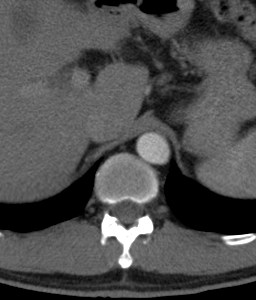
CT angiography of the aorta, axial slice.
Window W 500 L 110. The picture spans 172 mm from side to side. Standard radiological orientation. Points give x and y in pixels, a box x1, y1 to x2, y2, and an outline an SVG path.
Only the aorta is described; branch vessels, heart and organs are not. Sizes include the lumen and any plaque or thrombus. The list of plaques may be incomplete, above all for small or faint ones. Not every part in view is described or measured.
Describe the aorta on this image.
Aorta x1=137 y1=133 x2=168 y2=162: no aneurysm, dissection or stenosis, 23 x 19 mm. Contrast-filled lumen: about 190 HU.